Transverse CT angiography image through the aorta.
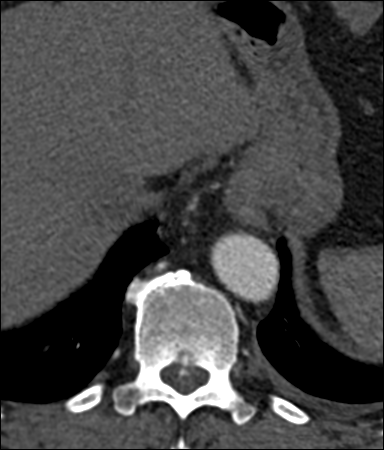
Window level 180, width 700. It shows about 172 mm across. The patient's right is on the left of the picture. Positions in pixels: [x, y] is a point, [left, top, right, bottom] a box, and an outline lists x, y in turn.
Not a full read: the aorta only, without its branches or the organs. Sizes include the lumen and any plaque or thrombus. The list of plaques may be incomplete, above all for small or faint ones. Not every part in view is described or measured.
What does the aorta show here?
Aorta outline [231, 236, 250, 236, 265, 245, 275, 258, 275, 282, 265, 297, 252, 299, 242, 296, 219, 276, 213, 264, 213, 254, 216, 245, 222, 239]: no aneurysm, dissection or stenosis, about 25 mm wide, cut at a slant.